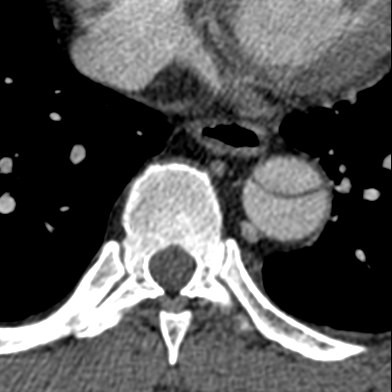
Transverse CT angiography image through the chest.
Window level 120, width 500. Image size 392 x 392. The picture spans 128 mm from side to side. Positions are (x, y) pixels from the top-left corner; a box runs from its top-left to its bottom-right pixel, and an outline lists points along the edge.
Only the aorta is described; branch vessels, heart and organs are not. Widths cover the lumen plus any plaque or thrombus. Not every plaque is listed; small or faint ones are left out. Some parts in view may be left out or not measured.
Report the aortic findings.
Descending thoracic aorta: (245, 159)-(325, 238)
- finding: dissection
- size: diameter about 27 mm
- true lumen: outline (272, 159) (294, 159) (309, 165) (317, 173) (319, 185) (297, 192) (265, 189) (255, 178) (255, 171), on the anterior side
- false lumen: outline (246, 190) (264, 190) (286, 200) (321, 194) (325, 197) (325, 209) (317, 225) (300, 238) (278, 238) (260, 228) (250, 232) (253, 221) (245, 209), on the posterior side, near 190 HU